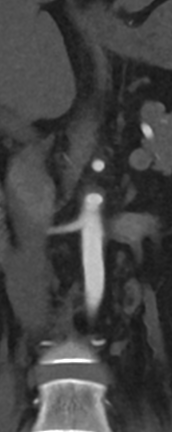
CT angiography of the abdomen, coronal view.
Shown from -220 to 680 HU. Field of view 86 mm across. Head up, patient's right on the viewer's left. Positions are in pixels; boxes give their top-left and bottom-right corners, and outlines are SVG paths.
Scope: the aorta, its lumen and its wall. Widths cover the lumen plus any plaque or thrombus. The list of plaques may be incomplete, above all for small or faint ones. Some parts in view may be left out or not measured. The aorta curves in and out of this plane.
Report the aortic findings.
Abdominal aorta: outline M90 193H96L100 198L96 213L102 231L100 255L103 283L95 306H89L88 293L85 288L83 231L80 227L75 226L76 221L85 210V199Z
- finding: unremarkable
- size: only partly in this plane